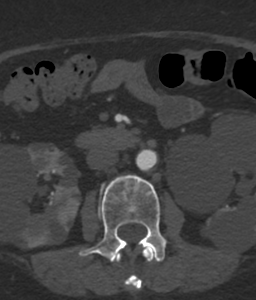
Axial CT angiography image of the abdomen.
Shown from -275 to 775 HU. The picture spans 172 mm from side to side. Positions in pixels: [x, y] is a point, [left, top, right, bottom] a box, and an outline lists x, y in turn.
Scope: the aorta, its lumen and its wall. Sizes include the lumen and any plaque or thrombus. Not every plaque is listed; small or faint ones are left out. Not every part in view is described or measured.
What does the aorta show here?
Abdominal aorta: [137, 150, 156, 170]
- finding: no aneurysm, dissection or stenosis
- size: about 14 mm across